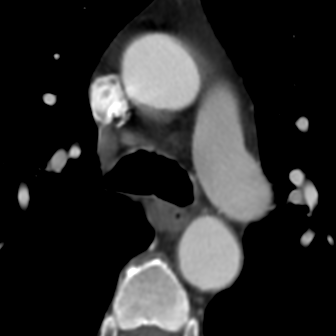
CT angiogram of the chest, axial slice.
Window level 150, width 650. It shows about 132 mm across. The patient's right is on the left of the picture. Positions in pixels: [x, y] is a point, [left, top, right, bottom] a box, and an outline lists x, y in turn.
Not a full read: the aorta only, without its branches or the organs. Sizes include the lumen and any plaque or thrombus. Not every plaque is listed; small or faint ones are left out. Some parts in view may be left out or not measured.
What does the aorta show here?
Ascending aorta [123, 34, 198, 108]: no aneurysm, dissection or stenosis, 32 x 28 mm.
Descending thoracic aorta [181, 218, 238, 288]: not aneurysmal, dissected or narrowed, 28 x 23 mm. Patent lumen: about 290 HU.